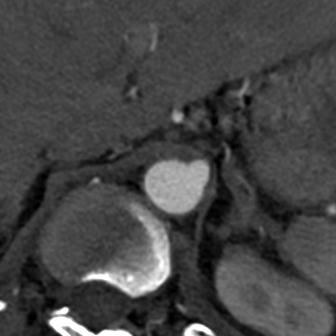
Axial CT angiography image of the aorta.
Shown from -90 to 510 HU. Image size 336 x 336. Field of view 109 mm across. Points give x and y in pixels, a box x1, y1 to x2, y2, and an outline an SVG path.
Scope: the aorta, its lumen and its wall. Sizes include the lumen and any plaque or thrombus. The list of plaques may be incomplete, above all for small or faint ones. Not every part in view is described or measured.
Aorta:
Aorta x1=145 y1=162 x2=202 y2=213: no aneurysm, dissection or stenosis, diameter about 18 mm.
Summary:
No aneurysm, dissection or stenosis here.